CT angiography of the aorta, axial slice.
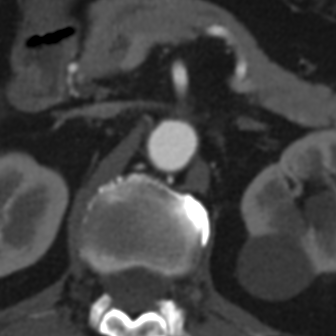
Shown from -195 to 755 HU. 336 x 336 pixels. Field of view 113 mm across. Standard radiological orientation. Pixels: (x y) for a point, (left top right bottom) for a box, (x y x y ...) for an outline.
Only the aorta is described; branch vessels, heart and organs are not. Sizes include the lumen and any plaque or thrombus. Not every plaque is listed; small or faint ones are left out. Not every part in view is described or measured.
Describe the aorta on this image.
Aorta outline (165 119 189 123 197 137 197 146 189 162 173 172 159 170 147 152 151 131): no aneurysm, dissection or stenosis, 19 x 17 mm. Contrast-filled lumen: near 470 HU.